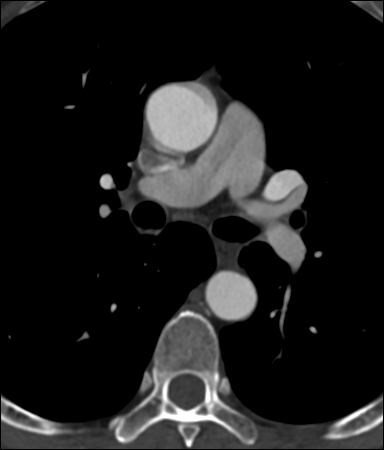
Transverse CT angiogram image through the chest.
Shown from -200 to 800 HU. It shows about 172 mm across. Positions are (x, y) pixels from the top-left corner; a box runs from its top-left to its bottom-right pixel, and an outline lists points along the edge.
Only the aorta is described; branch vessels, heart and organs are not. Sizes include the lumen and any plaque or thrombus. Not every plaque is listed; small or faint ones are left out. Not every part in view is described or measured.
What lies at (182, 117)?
Patent lumen of the ascending aorta.
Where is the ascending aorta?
(146, 83)-(216, 153).
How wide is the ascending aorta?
Measuring 33 by 31 mm.
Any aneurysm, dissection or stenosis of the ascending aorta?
No aneurysm, dissection or stenosis.
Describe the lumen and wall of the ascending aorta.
Patent lumen: about 510 HU.
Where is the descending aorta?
(206, 272)-(255, 318).
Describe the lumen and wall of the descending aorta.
Patent lumen: near 460 HU.
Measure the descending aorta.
Measuring 23 by 21 mm.
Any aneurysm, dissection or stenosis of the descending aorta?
Not aneurysmal, dissected or narrowed.